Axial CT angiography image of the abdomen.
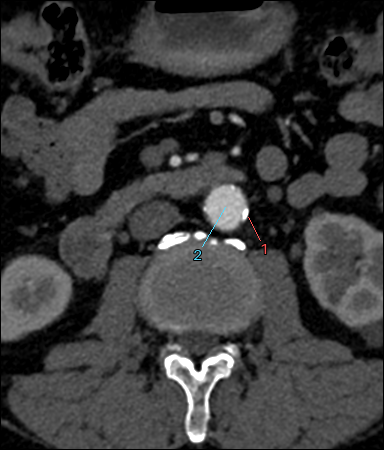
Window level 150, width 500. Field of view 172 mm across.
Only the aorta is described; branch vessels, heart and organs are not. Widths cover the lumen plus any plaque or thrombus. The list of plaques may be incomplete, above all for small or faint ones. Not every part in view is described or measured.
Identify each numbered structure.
1. Wall calcification in the abdominal aorta.
2. Lumen of the abdominal aorta.
No aneurysm, dissection or stenosis here. Atherosclerosis, with calcified plaque.